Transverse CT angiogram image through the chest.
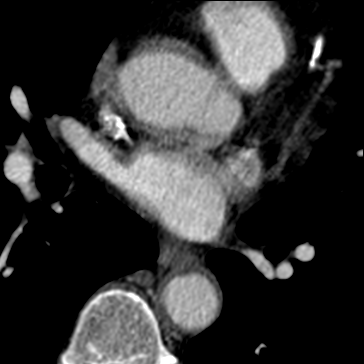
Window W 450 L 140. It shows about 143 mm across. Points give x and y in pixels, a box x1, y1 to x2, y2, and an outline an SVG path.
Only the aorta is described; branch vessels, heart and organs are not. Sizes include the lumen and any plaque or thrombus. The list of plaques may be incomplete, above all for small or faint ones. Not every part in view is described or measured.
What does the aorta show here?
Proximal ascending aorta outline M157 54L180 56L187 63L209 73L215 86L234 105V118L230 122L209 127H172L167 130L138 120L119 93V73L138 56Z: no dissection or stenosis seen; the true width is hard to judge on this cut, short axis about 28 mm (oblique cut).
Descending thoracic aorta outline M176 267H202L210 271L222 287V302L217 315L196 336L182 333L158 310V286L163 276Z: single lumen, without aneurysm or stenosis, diameter about 27 mm. Contrast-filled lumen: outline M189 272H199L201 278L208 279L215 288L218 300L215 317L204 328L189 331L172 321L161 301L163 288L170 279Z, about 210 HU. Non-calcified wall material: outline M176 267H202L203 270L180 275L177 273L159 294L158 286L163 276Z, along the right anterior wall; (x=193, y=333), on the posterior side; (x=217, y=284), on the left anterior side.